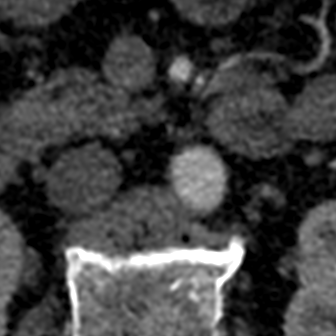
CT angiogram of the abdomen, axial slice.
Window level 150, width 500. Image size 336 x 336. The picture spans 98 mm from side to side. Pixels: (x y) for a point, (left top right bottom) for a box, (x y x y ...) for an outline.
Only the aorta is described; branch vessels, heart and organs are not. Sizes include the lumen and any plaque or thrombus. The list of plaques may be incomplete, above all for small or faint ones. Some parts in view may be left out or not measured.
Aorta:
Abdominal aorta outline (187 150 209 153 223 170 220 197 208 207 197 207 185 200 175 185 175 160): not aneurysmal, dissected or narrowed, short axis about 14 mm (oblique cut).
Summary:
No aneurysm, dissection or stenosis here.